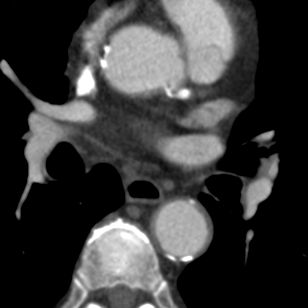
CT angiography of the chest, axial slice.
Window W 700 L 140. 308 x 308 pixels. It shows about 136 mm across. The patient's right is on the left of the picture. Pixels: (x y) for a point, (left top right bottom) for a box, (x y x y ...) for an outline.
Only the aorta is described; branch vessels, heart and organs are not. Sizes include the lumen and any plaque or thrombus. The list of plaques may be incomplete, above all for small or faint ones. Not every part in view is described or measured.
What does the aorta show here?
Proximal ascending aorta (101 26 183 94): no aneurysm, dissection or stenosis, about 30 mm wide, cut at a slant. Wall calcification: (103 63), on the right side.
Descending thoracic aorta (152 201 211 261): not aneurysmal, dissected or narrowed, about 27 mm across. Wall calcification: (171 257), on the right posterior side; (187 258), along the posterior wall.